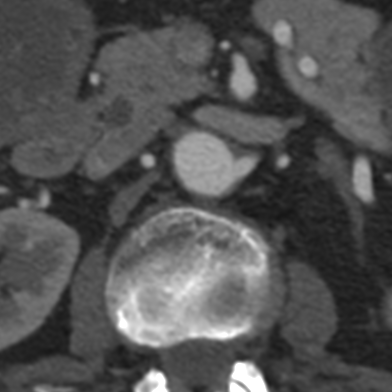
Axial CT angiography image of the abdomen.
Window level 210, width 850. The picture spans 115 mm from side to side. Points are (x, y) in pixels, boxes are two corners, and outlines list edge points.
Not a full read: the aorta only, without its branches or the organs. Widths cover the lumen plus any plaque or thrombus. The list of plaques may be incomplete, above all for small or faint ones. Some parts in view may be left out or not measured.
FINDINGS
Abdominal aorta (175, 134)-(236, 193): not aneurysmal, dissected or narrowed, short axis about 15 mm (oblique cut).
Summary:
No aneurysm, dissection or stenosis here.